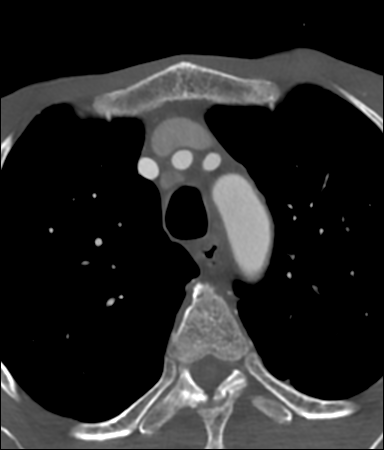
CT angiography of the upper chest, axial slice.
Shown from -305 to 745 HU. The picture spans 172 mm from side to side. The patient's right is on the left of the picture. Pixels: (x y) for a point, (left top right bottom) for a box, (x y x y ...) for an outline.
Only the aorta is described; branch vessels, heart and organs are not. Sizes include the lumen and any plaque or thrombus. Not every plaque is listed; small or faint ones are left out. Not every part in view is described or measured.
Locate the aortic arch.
(215 176 269 270).
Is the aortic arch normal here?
No aneurysm, dissection or stenosis.
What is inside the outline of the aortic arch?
Patent lumen: about 400 HU.
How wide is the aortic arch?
Seen along its length, about 18 mm in width.